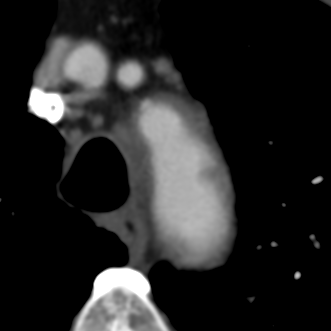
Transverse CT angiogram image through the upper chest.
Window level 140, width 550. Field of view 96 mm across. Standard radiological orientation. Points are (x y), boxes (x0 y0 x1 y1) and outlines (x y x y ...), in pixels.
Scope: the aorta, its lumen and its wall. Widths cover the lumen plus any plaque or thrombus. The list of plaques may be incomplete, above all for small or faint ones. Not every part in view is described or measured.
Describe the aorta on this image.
Aortic arch outline (146 105 169 108 206 152 201 175 217 195 222 230 205 247 189 245 156 212 154 149 140 127 140 111): not aneurysmal, dissected or narrowed, cut lengthwise, about 18 mm wide.